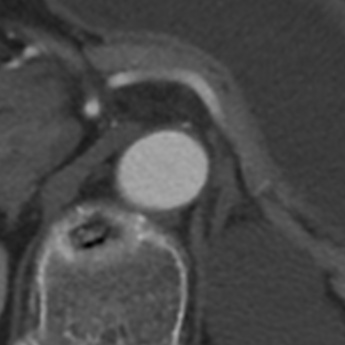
Axial CT angiography image of the aorta.
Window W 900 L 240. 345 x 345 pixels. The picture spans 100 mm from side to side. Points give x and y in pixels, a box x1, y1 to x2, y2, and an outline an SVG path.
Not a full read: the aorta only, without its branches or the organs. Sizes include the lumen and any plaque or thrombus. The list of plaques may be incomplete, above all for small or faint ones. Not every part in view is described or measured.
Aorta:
Aorta x1=119 y1=132 x2=205 y2=207: no aneurysm, dissection or stenosis, diameter about 24 mm.
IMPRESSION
No aneurysm, dissection or stenosis here.